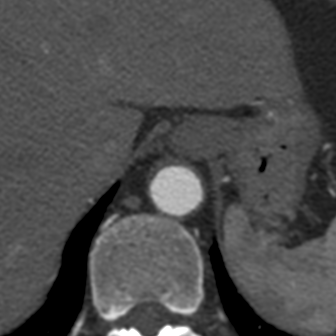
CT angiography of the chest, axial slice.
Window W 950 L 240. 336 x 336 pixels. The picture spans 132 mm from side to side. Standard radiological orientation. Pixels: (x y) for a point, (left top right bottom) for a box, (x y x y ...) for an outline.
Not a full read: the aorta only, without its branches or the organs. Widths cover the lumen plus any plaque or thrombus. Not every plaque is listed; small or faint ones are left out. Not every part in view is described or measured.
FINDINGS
Descending aorta outline (169 166 187 168 199 180 201 187 198 204 182 215 163 211 151 196 151 182 163 168): no aneurysm, dissection or stenosis, measuring 20 by 19 mm.
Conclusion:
No aneurysm, dissection or stenosis here.